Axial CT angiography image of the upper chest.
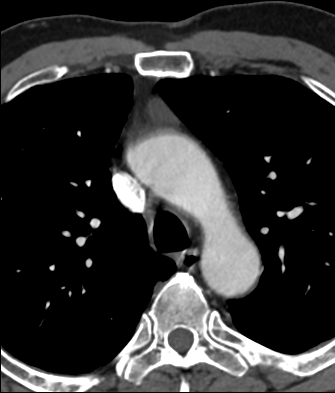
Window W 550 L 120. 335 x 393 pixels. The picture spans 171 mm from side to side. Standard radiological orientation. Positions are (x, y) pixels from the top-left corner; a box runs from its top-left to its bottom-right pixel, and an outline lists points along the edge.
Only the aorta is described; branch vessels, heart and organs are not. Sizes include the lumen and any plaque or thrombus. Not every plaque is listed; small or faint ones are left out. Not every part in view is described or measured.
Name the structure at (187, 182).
Patent lumen of the aortic arch.
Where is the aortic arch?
Outline (160, 135) (176, 135) (190, 141) (213, 168) (228, 212) (257, 255) (257, 274) (245, 290) (224, 294) (208, 283) (202, 268) (206, 242) (202, 223) (189, 211) (157, 194) (131, 168) (127, 160) (128, 151).
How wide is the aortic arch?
Seen along its length, about 31 mm in width.
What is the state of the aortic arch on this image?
Not aneurysmal, dissected or narrowed.
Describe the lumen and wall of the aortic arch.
Patent lumen: near 250 HU.